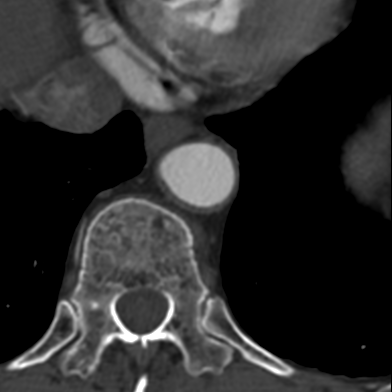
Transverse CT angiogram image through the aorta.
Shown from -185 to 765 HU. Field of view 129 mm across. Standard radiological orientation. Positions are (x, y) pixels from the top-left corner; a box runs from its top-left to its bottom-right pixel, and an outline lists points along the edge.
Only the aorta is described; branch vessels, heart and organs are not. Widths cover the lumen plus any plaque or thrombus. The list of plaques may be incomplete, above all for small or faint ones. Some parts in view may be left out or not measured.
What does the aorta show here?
Aorta (160, 133)-(243, 216): not aneurysmal, dissected or narrowed, measuring 27 by 27 mm. Lumen: outline (194, 143) (201, 143) (203, 151) (206, 146) (218, 148) (230, 162) (232, 185) (220, 201) (206, 204) (187, 201) (172, 190) (162, 174) (162, 162) (168, 154), near 430 HU. Non-calcified plaque or thrombus: (238, 178), nearly circumferential.